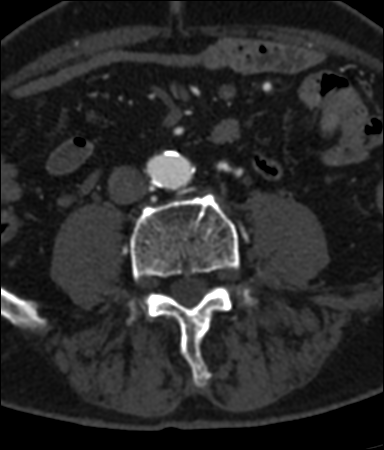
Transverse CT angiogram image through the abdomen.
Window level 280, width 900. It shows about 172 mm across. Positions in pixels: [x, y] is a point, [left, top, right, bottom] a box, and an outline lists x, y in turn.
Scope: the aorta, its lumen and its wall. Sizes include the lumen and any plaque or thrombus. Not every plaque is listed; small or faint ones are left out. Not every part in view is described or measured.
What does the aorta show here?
Abdominal aorta outline [165, 149, 173, 149, 192, 166, 192, 173, 181, 189, 158, 188, 150, 183, 149, 163]: no aneurysm, dissection or stenosis, diameter about 19 mm. Patent lumen: outline [156, 156, 184, 158, 188, 162, 189, 178, 184, 184, 162, 187, 162, 183, 149, 172, 149, 163], about 430 HU. Calcified plaque: [158, 184], along the right posterior wall; [170, 153], along the anterior wall.